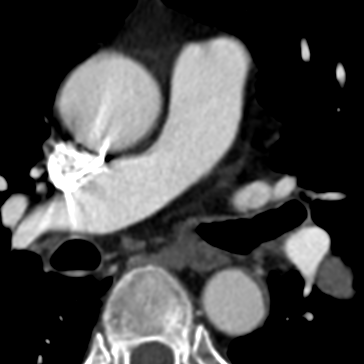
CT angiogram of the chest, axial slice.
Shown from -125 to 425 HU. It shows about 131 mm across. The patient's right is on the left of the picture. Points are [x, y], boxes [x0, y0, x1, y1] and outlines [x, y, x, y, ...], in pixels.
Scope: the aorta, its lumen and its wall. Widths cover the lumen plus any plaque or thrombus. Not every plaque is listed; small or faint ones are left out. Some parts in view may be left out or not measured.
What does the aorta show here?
Proximal ascending aorta: [61, 56, 157, 150]
- finding: borderline calibre; not dissected or narrowed
- size: measuring 35 by 34 mm
Descending thoracic aorta: [206, 268, 269, 330]
- finding: not aneurysmal, dissected or narrowed
- size: 24 x 22 mm
- contrast-filled lumen: near 240 HU
- non-calcified plaque or thrombus: [262, 287], along the left anterior wall, near 50 HU